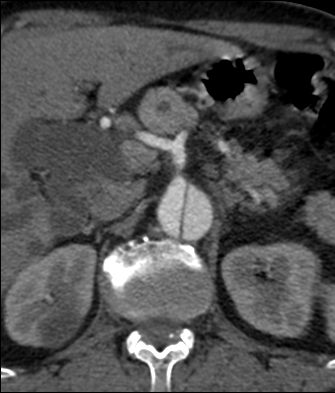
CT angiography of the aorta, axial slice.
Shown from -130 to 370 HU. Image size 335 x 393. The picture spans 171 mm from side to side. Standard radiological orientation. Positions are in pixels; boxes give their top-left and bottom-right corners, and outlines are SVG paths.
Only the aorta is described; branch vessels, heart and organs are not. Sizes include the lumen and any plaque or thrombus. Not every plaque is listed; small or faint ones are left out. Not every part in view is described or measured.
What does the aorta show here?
Aorta: x1=160 y1=191 x2=211 y2=239
- finding: dissected, with a true and a false lumen
- size: 28 x 24 mm
- true lumen: outline M169 191L182 192L176 233L167 230L160 218V206Z, on the right side
- false lumen: outline M188 193L204 195L211 206L209 228L195 239H186L183 236L185 225L183 218Z, along the left wall, about 210 HU